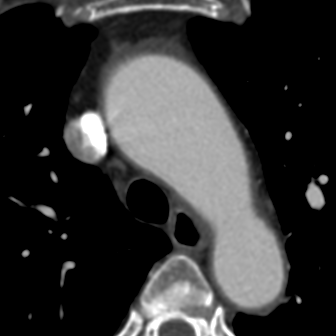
Transverse CT angiography image through the upper chest.
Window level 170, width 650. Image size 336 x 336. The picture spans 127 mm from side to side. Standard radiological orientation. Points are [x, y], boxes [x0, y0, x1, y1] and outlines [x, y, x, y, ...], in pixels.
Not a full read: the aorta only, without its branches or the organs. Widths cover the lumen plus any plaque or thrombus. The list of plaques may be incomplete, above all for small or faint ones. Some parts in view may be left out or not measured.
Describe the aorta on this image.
Aortic arch: outline [147, 56, 167, 57, 190, 68, 208, 86, 235, 134, 245, 164, 249, 207, 274, 237, 281, 260, 281, 286, 266, 303, 245, 306, 227, 295, 214, 270, 216, 226, 169, 182, 137, 163, 113, 137, 106, 120, 108, 86, 123, 66]
- finding: aneurysm
- size: seen along its length, about 40 mm in width